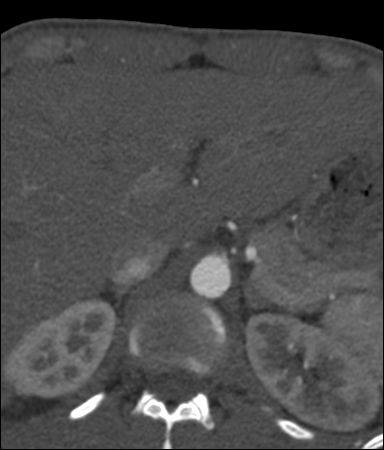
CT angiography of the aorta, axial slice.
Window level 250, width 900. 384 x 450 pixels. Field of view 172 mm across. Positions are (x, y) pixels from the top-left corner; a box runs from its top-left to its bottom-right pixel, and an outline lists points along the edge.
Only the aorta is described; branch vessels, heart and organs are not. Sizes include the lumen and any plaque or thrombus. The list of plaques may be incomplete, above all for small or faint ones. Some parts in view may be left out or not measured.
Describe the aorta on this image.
Aorta (191, 255)-(230, 297): normal, about 19 mm across. Lumen: near 410 HU.